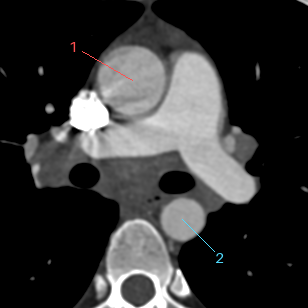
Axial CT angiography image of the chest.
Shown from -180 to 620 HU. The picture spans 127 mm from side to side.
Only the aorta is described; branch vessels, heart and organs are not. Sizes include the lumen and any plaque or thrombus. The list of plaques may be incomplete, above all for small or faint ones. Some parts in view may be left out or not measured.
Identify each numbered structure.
1. Patent lumen of the ascending aorta.
2. Patent lumen of the descending aorta.
No aneurysm, dissection or stenosis here.